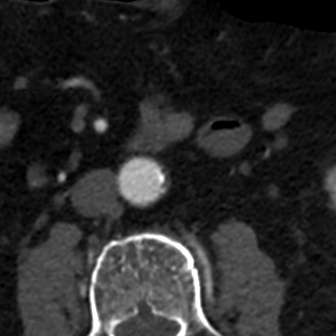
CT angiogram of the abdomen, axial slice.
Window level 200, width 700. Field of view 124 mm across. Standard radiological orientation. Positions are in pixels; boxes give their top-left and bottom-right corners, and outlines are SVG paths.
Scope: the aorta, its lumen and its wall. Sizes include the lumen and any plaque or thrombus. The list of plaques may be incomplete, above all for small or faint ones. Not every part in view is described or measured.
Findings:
Abdominal aorta outline M134 158L149 160L164 171V189L151 201L134 202L121 193V170Z: no aneurysm, dissection or stenosis, about 17 mm across. Calcified plaque: (x=161, y=178), on the left side.
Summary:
No aneurysm, dissection or stenosis here. Atherosclerosis, with calcified plaque.